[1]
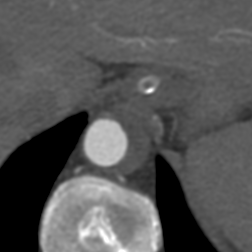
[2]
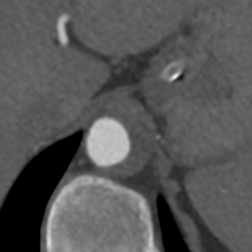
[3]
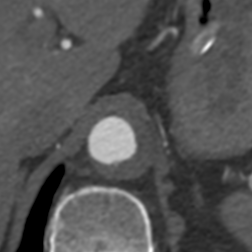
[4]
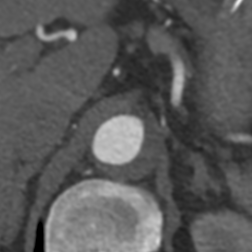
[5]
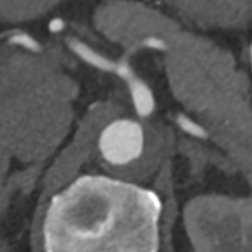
Consecutive axial CT angiogram images running from head to feet.
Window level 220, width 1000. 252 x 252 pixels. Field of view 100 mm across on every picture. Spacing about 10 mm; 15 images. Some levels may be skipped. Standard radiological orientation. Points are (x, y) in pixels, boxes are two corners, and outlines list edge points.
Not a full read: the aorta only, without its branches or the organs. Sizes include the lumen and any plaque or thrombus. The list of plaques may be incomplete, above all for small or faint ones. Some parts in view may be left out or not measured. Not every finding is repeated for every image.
Image 4. Aorta (93, 112)-(158, 177): dissection, measuring 26 by 26 mm. True lumen: (118, 140), on the right anterior side. False lumen: (145, 158), on the left posterior side, near 50 HU.
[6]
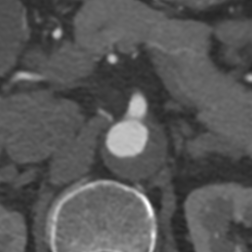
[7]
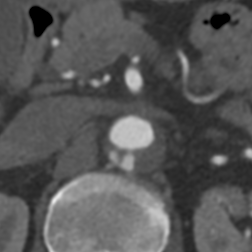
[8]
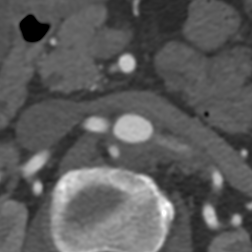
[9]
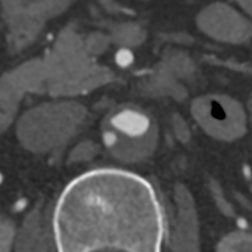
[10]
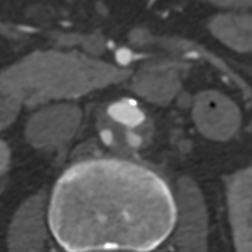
Image 8. Abdominal aorta (110, 111)-(163, 166): dissection, diameter about 22 mm. True lumen: (132, 128), on the anterior side. False lumen: (140, 154), along the left posterior wall, near 50 HU.
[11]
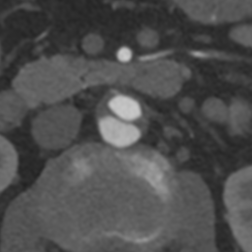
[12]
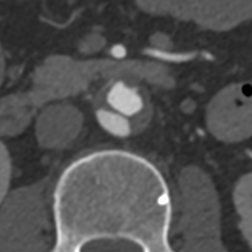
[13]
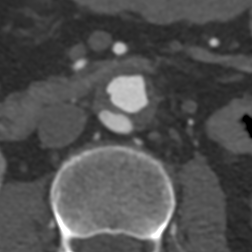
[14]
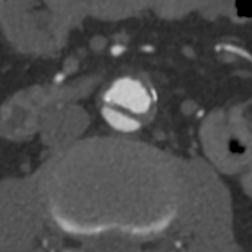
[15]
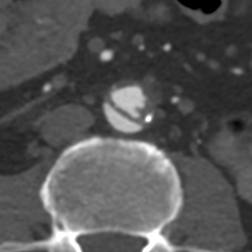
Image 12. Abdominal aorta (96, 79)-(155, 137): dissection, 24 x 23 mm. True lumen: (124, 98), on the anterior side. False lumen: (120, 122), along the posterior wall, about 260 HU. Non-calcified plaque or thrombus: (142, 89), on the left anterior side.
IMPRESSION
Dissection of the aorta, seen from images 1 to 15, widest on image 4 (short axis about 26 mm). Aortic wall calcification.